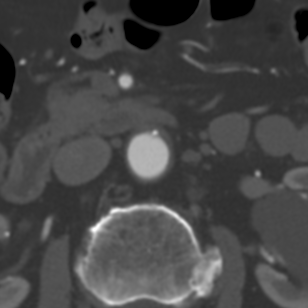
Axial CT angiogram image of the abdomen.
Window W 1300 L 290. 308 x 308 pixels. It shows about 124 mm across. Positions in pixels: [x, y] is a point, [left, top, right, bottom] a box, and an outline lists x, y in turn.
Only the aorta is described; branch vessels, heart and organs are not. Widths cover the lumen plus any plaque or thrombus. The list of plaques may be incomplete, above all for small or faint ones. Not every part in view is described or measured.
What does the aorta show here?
Abdominal aorta: [127, 129, 171, 179]
- finding: not aneurysmal, dissected or narrowed
- size: about 19 mm across